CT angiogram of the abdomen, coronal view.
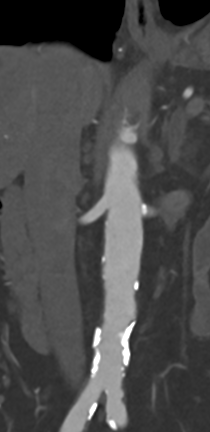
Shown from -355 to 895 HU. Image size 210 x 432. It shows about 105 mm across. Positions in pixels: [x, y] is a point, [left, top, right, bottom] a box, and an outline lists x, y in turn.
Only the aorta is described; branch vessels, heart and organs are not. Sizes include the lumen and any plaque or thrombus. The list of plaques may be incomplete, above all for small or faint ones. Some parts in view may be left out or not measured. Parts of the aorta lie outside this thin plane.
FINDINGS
Abdominal aorta outline [113, 149, 134, 158, 134, 185, 147, 209, 140, 217, 131, 356, 120, 379, 123, 405, 107, 407, 106, 394, 88, 384, 95, 331, 104, 325, 107, 307, 100, 277, 109, 211, 100, 202]: not aneurysmal, dissected or narrowed, up to about 18 mm wide on this picture. Wall calcification: [96, 360]; [104, 259]; [127, 334]; [136, 286]; [144, 207].
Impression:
No aneurysm, dissection or stenosis here. Atherosclerosis, with calcified plaque.